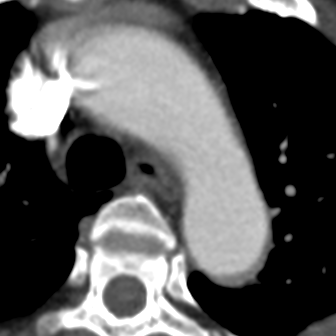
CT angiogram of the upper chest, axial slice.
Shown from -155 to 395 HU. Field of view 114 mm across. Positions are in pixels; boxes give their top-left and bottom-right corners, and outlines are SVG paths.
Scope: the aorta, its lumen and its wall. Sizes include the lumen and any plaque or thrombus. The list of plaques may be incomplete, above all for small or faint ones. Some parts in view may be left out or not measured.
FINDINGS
Aortic arch outline M121 31H143L178 50L203 77L222 110L248 165L266 221L260 251L247 268L212 272L198 262L186 234L190 183L182 159L169 146L97 112L85 98L76 77L78 52L95 37Z: single lumen, without dissection or stenosis; this cut does not show the true width, cut lengthwise, about 32 mm wide.
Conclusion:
No dissection or stenosis here.